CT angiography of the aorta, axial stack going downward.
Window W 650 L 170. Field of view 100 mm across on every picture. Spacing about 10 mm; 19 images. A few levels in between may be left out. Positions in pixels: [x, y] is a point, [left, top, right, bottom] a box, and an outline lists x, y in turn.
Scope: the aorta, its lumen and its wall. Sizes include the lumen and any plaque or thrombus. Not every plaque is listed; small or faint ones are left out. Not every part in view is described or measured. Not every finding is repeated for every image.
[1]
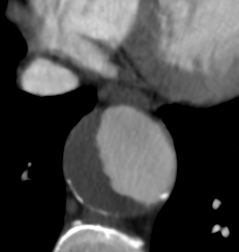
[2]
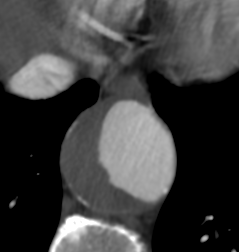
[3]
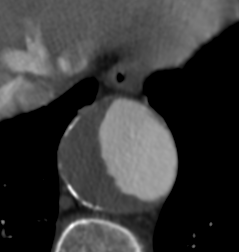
Image 2. Descending aorta [62, 101, 173, 211]: aneurysmal dilatation, 47 x 46 mm. Patent lumen: [139, 158], on the left side. Non-calcified plaque or thrombus: [84, 168], along the right wall.
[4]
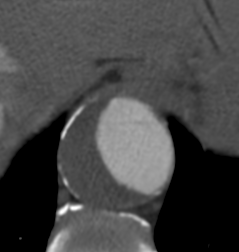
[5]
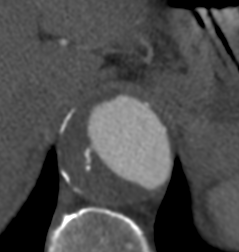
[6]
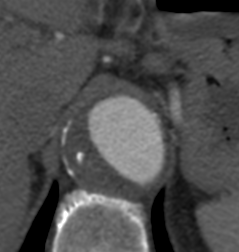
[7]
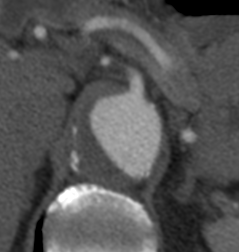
Image 5. Aorta [57, 92, 171, 204]: aneurysmal, about 48 mm across. Patent lumen: [130, 139], on the left anterior side. Non-calcified plaque or thrombus: [105, 186], on the right posterior side. Wall calcification: [65, 175], along the right posterior wall.
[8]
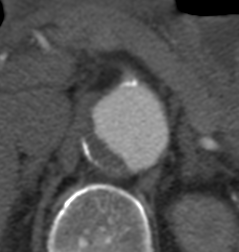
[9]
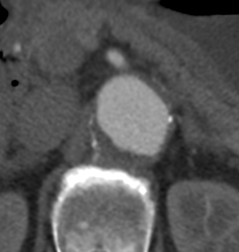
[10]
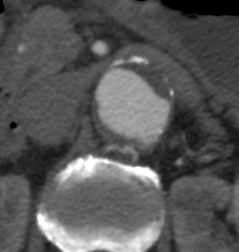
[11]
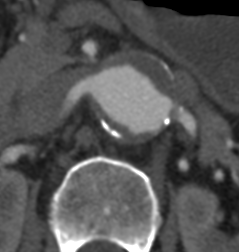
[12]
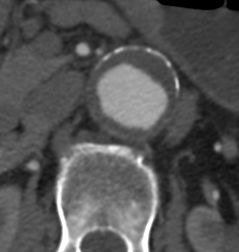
Image 8. Aorta [79, 77, 167, 179]: aneurysm, 41 x 34 mm. Patent lumen: [132, 126]. Non-calcified plaque or thrombus: [108, 160], on the right posterior side. Wall calcification: [85, 147], on the right posterior side.
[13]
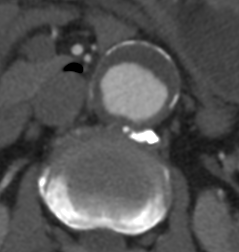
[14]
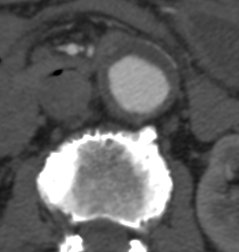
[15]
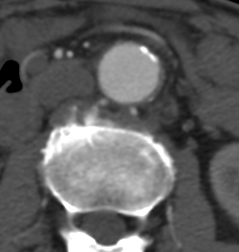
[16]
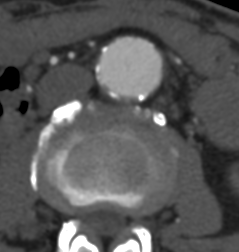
Image 14. Abdominal aorta [100, 42, 178, 119]: aneurysmal, diameter about 33 mm. Patent lumen: [138, 85]. Non-calcified plaque or thrombus: [138, 50].
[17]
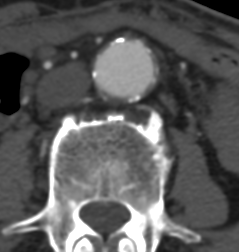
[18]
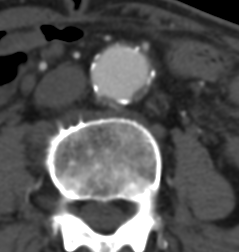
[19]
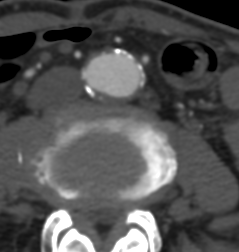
Image 19. Abdominal aorta [79, 48, 146, 103]: mildly dilated, measuring 28 by 23 mm. Patent lumen: [115, 77]. Non-calcified plaque or thrombus: [116, 99], on the posterior side.
Summary:
Aneurysm of the descending aorta and abdominal aorta, seen from images 1 to 14, widest on image 3 (short axis about 48 mm). Calcified plaque and non-calcified plaque or thrombus.